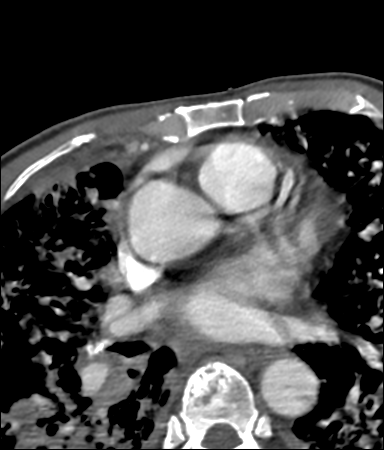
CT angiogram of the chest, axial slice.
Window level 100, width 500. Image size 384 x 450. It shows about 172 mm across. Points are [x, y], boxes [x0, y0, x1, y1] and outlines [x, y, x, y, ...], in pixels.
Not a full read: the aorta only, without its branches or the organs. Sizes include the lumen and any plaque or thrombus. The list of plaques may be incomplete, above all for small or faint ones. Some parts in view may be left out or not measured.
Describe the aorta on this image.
Proximal ascending aorta outline [153, 180, 172, 182, 178, 188, 200, 197, 212, 207, 212, 216, 218, 222, 218, 231, 197, 249, 165, 263, 144, 257, 129, 240, 129, 206, 137, 193]: borderline in width, below aneurysm size; no dissection or stenosis, about 36 mm wide, cut at a slant.
Descending aorta outline [284, 357, 301, 362, 315, 376, 315, 398, 299, 414, 278, 413, 267, 404, 261, 392, 264, 372, 276, 360]: single lumen, without aneurysm or stenosis, measuring 26 by 24 mm.